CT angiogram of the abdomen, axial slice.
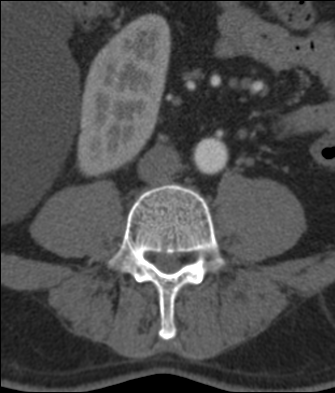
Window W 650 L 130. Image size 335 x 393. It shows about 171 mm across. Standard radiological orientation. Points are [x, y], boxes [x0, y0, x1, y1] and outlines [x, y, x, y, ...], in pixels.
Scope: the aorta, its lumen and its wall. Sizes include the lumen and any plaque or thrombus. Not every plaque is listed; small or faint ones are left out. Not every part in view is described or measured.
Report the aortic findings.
Abdominal aorta [195, 139, 226, 171]: single lumen, without aneurysm or stenosis, diameter about 16 mm.